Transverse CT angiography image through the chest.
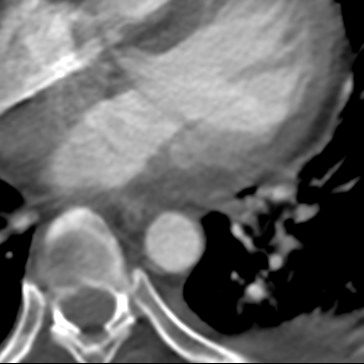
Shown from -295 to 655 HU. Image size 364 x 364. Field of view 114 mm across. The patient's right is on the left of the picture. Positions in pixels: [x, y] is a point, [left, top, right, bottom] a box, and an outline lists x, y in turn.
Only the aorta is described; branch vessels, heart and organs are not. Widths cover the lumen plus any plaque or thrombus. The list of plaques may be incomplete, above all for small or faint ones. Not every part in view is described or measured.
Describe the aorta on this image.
Descending aorta [147, 212, 200, 269]: normal, diameter about 17 mm. Lumen: near 390 HU.